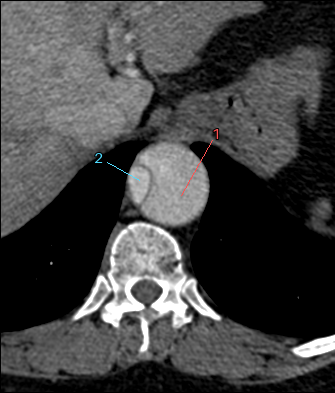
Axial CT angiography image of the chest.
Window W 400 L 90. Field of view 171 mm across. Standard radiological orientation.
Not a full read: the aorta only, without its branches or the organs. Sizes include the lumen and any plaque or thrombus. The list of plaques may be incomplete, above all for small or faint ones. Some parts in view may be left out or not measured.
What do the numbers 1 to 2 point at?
1. False lumen of the descending aorta.
2. True lumen of the descending aorta.
Dissection of the descending aorta.